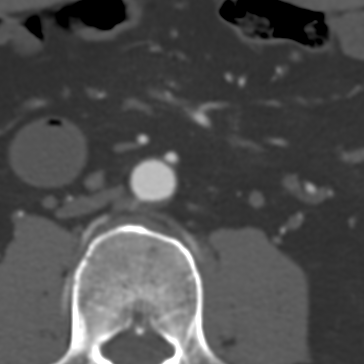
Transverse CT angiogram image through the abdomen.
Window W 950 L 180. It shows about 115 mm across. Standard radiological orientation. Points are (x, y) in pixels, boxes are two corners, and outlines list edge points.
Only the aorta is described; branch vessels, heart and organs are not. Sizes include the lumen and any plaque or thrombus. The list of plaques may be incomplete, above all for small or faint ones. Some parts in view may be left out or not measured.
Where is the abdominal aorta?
(131, 159)-(178, 207).
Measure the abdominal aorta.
Measuring 16 by 15 mm.
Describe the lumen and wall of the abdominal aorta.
Lumen: outline (150, 159) (166, 164) (174, 174) (172, 192) (158, 201) (142, 201) (131, 186) (133, 170), about 400 HU.
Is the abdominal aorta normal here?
No aneurysm, dissection or stenosis.